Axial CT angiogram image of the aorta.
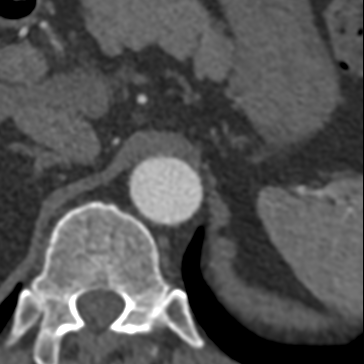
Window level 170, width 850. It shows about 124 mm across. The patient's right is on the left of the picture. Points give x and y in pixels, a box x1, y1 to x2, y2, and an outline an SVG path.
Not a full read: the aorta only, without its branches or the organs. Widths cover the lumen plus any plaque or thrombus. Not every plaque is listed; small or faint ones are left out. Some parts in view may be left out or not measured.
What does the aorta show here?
Aorta: x1=130 y1=158 x2=202 y2=222
- finding: normal
- size: 25 x 22 mm